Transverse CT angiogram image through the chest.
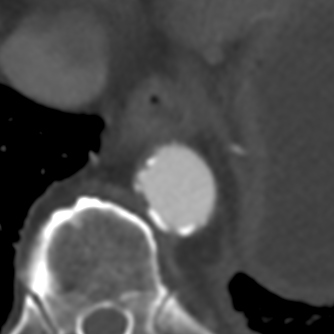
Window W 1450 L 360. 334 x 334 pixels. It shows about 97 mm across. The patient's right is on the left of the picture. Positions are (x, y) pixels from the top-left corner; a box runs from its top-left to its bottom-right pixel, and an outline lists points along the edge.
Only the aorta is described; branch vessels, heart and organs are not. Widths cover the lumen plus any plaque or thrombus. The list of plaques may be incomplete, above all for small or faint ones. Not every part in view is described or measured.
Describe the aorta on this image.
Descending thoracic aorta: outline (168, 141) (178, 141) (194, 152) (213, 178) (215, 197) (208, 222) (192, 234) (177, 234) (159, 227) (138, 201) (136, 171) (140, 160)
- finding: no aneurysm, dissection or stenosis
- size: about 22 mm wide, cut at a slant
- patent lumen: (179, 186), near 630 HU
- calcified plaque: (151, 162), on the right anterior side; (156, 217), on the posterior side